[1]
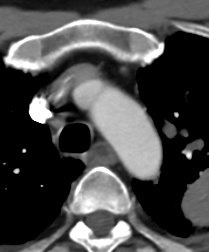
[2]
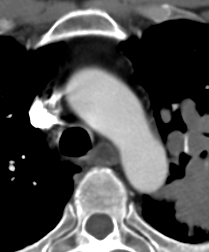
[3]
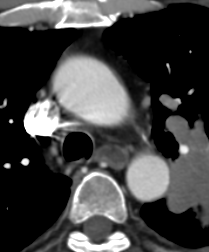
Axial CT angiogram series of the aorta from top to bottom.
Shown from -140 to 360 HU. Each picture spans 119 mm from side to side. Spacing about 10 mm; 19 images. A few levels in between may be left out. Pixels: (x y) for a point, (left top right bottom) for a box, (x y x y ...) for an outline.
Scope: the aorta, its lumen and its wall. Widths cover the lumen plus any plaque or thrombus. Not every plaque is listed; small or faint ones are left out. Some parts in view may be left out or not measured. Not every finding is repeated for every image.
Image 2. Aortic arch outline (92 70 100 71 104 75 111 77 130 92 141 110 141 116 150 136 163 150 165 173 160 184 155 189 137 188 131 182 123 163 120 147 106 134 92 127 70 101 68 92 70 81 83 71): single lumen, without aneurysm or stenosis, cut lengthwise, about 29 mm wide.
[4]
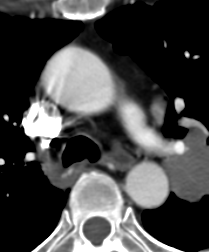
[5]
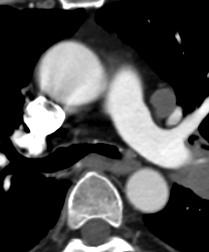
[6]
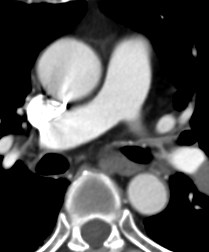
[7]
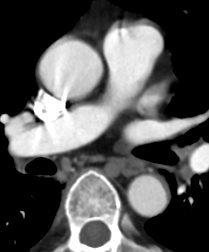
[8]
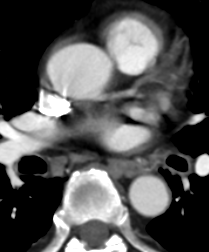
Image 5. Ascending aorta (41 43 102 104): borderline in width, below aneurysm size; no dissection or stenosis, measuring 37 by 33 mm. Descending thoracic aorta (128 170 165 210): no aneurysm, dissection or stenosis, measuring 24 by 22 mm.
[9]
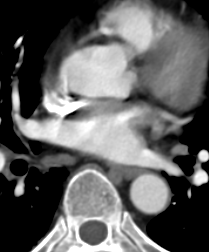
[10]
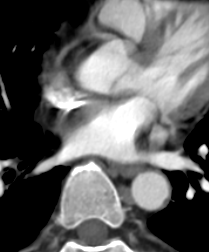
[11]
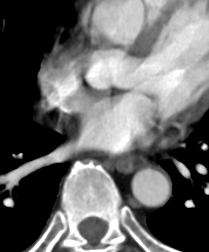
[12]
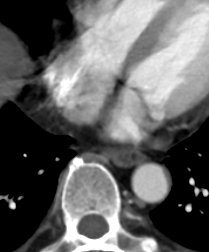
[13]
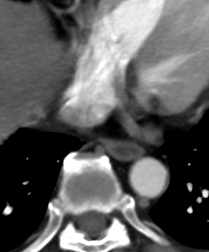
Image 13. Descending thoracic aorta (132 161 163 195): no aneurysm, dissection or stenosis, measuring 20 by 18 mm.
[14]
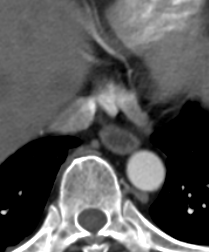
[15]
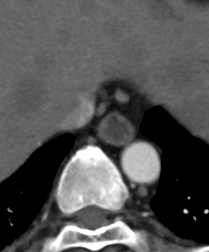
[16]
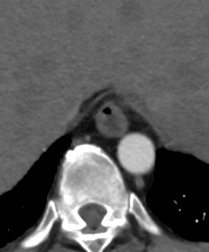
Image 16. Aorta (120 135 153 171): not aneurysmal, dissected or narrowed, about 20 mm across.
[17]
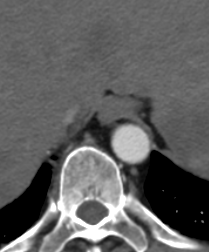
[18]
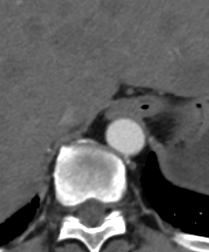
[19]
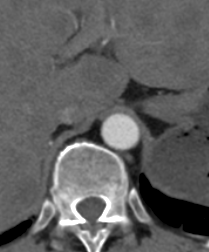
Image 17. Aorta (114 127 147 160): no aneurysm, dissection or stenosis, 21 x 19 mm.
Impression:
Borderline calibre of the ascending aorta, seen from images 5 to 7. No dissection or stenosis on these images. Atherosclerosis, with non-calcified plaque or thrombus.